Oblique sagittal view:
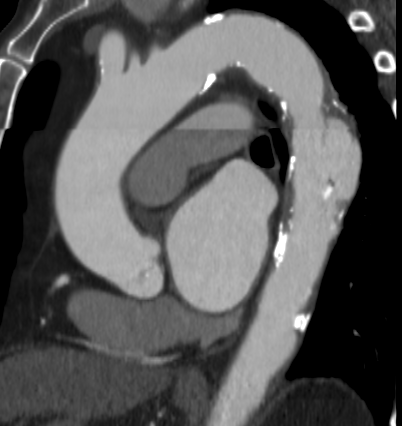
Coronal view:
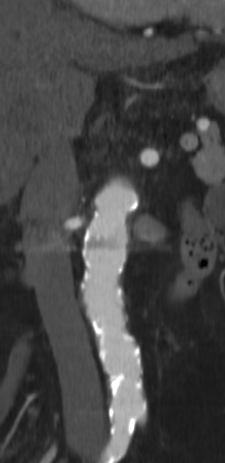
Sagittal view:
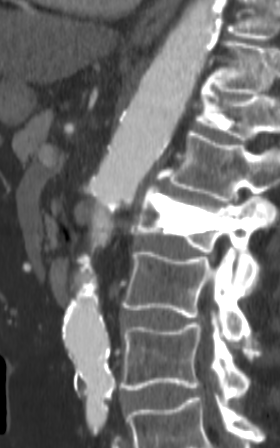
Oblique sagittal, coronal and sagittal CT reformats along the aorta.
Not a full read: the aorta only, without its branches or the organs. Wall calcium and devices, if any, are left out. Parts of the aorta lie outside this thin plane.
This is an arterial-phase CT angiogram. The aortic blood measures about 370 HU.